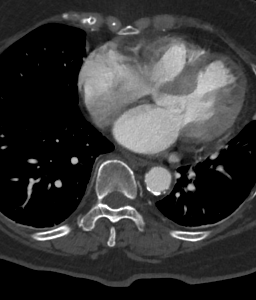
Transverse CT angiography image through the chest.
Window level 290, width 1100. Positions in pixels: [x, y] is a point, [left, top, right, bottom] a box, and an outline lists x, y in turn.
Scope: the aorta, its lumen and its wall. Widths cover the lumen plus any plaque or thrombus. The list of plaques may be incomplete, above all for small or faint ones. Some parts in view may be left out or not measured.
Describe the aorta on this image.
[{"segment": "descending aorta", "location": "[143, 166, 174, 195]", "finding": "no aneurysm, dissection or stenosis", "lumen": "outline [154, 167, 160, 167, 166, 170, 170, 176, 168, 185, 160, 190, 150, 188, 146, 182, 146, 177]", "non-calcified plaque or thrombus": "[172, 177], on the left side, about 40 HU", "wall calcification": "[156, 193], on the right posterior side"}]